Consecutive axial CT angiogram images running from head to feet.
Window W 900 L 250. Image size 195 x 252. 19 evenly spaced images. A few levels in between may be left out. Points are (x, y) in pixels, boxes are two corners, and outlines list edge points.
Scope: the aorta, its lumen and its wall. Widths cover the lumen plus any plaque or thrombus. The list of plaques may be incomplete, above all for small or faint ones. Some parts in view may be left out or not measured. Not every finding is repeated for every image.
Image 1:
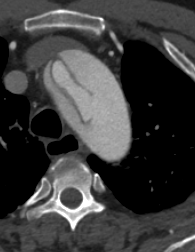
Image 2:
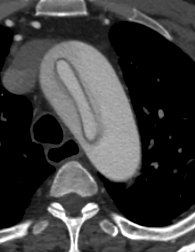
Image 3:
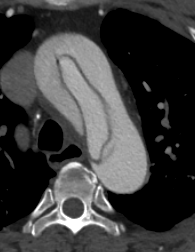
Image 1. Aortic arch (43, 49)-(130, 160): dissection, with two lumens. True lumen: (72, 88). False lumen: (102, 133), near 370 HU.
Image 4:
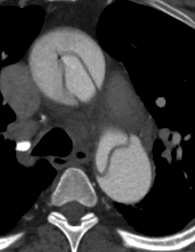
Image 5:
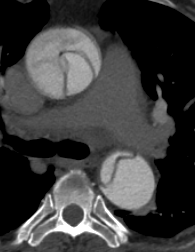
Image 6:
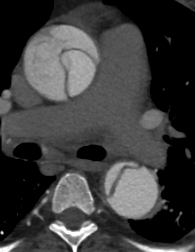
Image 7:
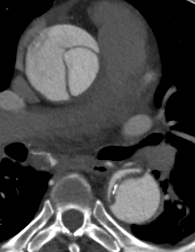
Image 4. Ascending aorta (29, 29)-(105, 104): dissection. True lumen: (78, 80), on the left posterior side. False lumen: (45, 68), nearly circumferential, about 330 HU. Descending thoracic aorta (95, 128)-(151, 202): dissection, with two lumens. True lumen: (113, 138), on the right anterior side. False lumen: (128, 176), along the left posterior wall, near 370 HU.
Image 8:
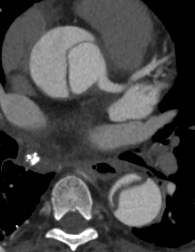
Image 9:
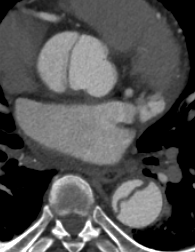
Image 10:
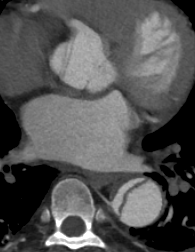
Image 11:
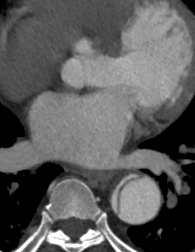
Image 9. Proximal ascending aorta (37, 32)-(115, 97): dissection, with two lumens. True lumen: (89, 67), along the left wall. False lumen: (53, 61), on the right side, about 350 HU. Descending thoracic aorta (112, 179)-(167, 227): dissection, with two lumens. True lumen: (124, 190), on the right anterior side. False lumen: (138, 210), about 380 HU. Non-calcified wall material: (164, 207), on the left side.
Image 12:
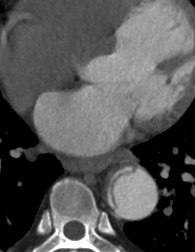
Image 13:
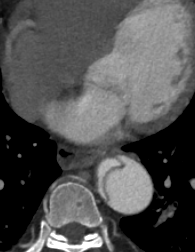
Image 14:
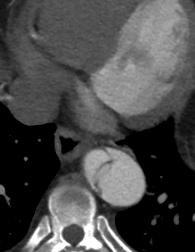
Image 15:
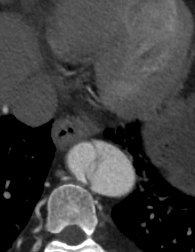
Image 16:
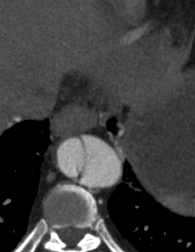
Image 14. Descending thoracic aorta (83, 147)-(144, 206): dissection, with two lumens. True lumen: (96, 159), along the right anterior wall. False lumen: (119, 176), on the left posterior side, near 390 HU. Non-calcified wall material: (126, 150), on the left anterior side.
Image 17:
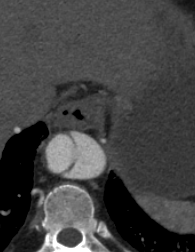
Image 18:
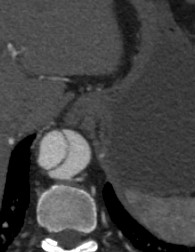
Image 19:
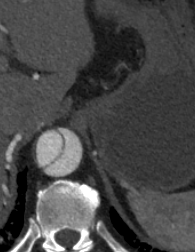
Image 19. Aorta (36, 128)-(82, 176): dissected, with a true and a false lumen. True lumen: (47, 154), on the right side. False lumen: (71, 150), on the left side, near 380 HU.
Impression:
Dissection of the ascending aorta, aortic arch and descending thoracic aorta, seen from images 1 to 19, widest on image 6. The ascending aorta is involved: Stanford type A. Aortic wall calcification.